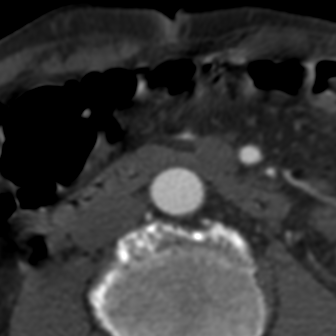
Axial CT angiography image of the abdomen.
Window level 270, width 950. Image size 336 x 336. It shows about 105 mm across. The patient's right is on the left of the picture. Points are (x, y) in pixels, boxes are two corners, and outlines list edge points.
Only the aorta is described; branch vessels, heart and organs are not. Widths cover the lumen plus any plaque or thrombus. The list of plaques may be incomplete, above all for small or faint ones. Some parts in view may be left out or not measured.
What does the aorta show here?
[{"segment": "abdominal aorta", "location": "outline (170, 168) (185, 168) (201, 182) (203, 198) (194, 210) (172, 214) (154, 203) (154, 179)", "finding": "no aneurysm, dissection or stenosis", "size": "16 x 15 mm"}]